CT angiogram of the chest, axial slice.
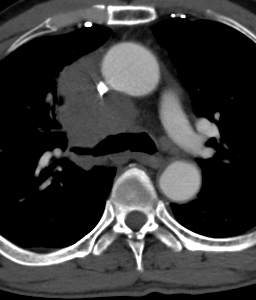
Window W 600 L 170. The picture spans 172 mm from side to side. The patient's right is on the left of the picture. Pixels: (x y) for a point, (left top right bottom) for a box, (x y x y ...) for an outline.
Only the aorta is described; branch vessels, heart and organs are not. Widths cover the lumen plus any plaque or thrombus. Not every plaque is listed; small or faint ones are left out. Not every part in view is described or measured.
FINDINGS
Ascending aorta (102 43 158 95): borderline calibre; not dissected or narrowed, about 37 mm across. Contrast-filled lumen: near 260 HU.
Descending aorta (158 158 202 202): no aneurysm, dissection or stenosis, diameter about 30 mm.
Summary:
Borderline calibre of the ascending aorta.